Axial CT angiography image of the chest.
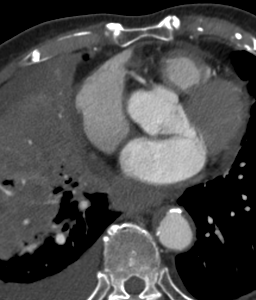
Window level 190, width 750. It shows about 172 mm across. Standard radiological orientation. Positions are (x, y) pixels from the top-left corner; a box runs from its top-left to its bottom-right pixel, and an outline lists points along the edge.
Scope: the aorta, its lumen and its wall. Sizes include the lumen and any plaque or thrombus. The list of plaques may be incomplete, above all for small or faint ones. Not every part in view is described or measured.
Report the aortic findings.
Descending thoracic aorta: (152, 205)-(194, 251)
- finding: no aneurysm, dissection or stenosis
- size: about 28 mm wide, cut at a slant
- lumen: (175, 232), about 330 HU
- non-calcified wall material: outline (165, 207) (167, 207) (167, 209) (163, 218) (159, 226) (155, 227) (153, 231) (153, 219) (155, 215), along the right anterior wall; outline (185, 211) (189, 215) (194, 227) (193, 236) (187, 221) (181, 215), on the left side
- calcified plaque: (158, 233), along the right wall; (178, 210), along the anterior wall